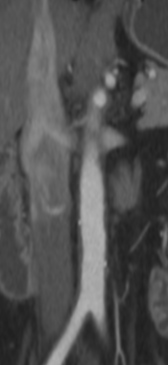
Coronal CT angiogram reformat of the abdominal aorta.
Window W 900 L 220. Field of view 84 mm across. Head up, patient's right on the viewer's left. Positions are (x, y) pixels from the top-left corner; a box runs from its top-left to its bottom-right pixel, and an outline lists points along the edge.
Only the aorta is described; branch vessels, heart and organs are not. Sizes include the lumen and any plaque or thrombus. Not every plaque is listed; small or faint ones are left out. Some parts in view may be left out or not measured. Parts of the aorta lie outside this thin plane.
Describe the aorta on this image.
Abdominal aorta: outline (88, 149) (96, 150) (96, 163) (101, 174) (105, 233) (102, 276) (106, 277) (106, 291) (102, 316) (94, 316) (90, 311) (84, 316) (73, 316) (83, 261) (82, 228) (78, 223) (80, 177)
- finding: no aneurysm, dissection or stenosis
- size: up to about 14 mm wide on this picture